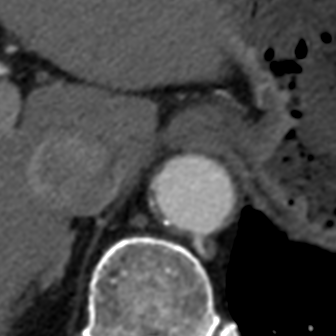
Transverse CT angiography image through the aorta.
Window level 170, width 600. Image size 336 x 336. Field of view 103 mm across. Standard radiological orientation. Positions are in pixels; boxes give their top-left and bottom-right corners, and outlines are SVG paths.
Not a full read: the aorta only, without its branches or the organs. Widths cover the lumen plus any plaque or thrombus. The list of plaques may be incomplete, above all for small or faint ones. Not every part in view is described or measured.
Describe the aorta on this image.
Aorta outline M181 157H204L212 161L239 192V210L223 228L205 235L172 232L152 212L148 203L150 177L164 161Z: no aneurysm, dissection or stenosis, 28 x 24 mm. Lumen: about 260 HU. Non-calcified plaque or thrombus: (x=152, y=193), on the right side; (x=156, y=210), on the right posterior side; (x=235, y=208), on the left side. Calcified plaque: (x=166, y=222), along the right posterior wall.